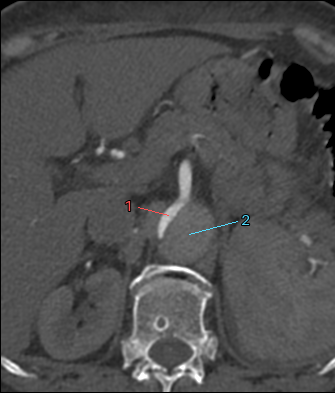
CT angiography of the abdomen, axial slice.
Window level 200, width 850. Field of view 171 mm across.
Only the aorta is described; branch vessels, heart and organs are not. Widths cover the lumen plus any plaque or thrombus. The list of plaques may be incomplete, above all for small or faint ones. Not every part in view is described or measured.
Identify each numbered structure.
1. True lumen of the abdominal aorta.
2. Non-calcified wall material in the abdominal aorta.
Dissection of the abdominal aorta.